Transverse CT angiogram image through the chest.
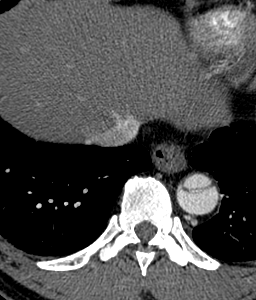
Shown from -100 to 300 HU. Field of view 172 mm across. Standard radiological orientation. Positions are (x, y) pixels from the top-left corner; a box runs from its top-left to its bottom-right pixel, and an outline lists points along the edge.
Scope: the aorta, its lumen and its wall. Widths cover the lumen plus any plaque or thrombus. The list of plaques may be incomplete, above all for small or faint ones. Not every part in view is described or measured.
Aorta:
Descending thoracic aorta (177, 174)-(217, 214): dissected, with a true and a false lumen, 27 x 26 mm. True lumen: outline (195, 174) (206, 177) (210, 183) (200, 188) (196, 187) (194, 189) (187, 187) (184, 184) (185, 181), along the anterior wall, near 190 HU. False lumen: outline (179, 186) (183, 191) (188, 193) (192, 190) (195, 191) (213, 187) (217, 192) (216, 202) (207, 212) (200, 214) (190, 213) (186, 211) (178, 201) (177, 190), along the posterior wall, about 200 HU.
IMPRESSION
Dissection of the descending thoracic aorta.